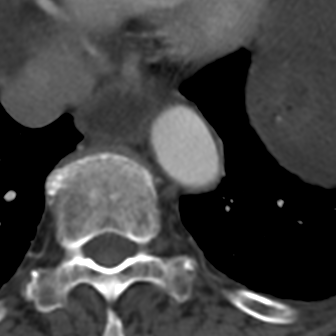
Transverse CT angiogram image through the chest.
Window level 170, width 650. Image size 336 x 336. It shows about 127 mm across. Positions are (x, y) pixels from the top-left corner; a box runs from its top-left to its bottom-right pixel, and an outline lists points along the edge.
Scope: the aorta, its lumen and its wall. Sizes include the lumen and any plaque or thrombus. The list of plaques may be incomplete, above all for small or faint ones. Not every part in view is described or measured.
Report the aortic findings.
[{"segment": "descending thoracic aorta", "location": "outline (175, 108) (186, 108) (195, 113) (220, 144) (220, 175) (211, 188) (191, 188) (172, 176) (160, 163) (153, 143) (153, 128) (164, 113)", "finding": "single lumen, without aneurysm or stenosis", "size": "short axis about 23 mm (oblique cut)", "contrast-filled lumen": "about 270 HU", "non-calcified plaque or thrombus": "(204, 187), on the left posterior side"}]